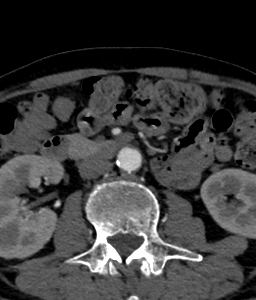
Axial CT angiogram image of the abdomen.
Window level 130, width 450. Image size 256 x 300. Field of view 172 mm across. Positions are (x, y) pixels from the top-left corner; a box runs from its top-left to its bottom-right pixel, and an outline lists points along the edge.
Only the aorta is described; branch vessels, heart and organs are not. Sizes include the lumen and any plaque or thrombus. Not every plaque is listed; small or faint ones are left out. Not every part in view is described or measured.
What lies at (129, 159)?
Patent lumen of the abdominal aorta.
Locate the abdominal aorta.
(116, 148)-(141, 173).
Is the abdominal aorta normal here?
Not aneurysmal, dissected or narrowed.
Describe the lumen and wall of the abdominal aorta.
Patent lumen: outline (128, 148) (134, 149) (139, 157) (138, 165) (130, 171) (121, 167) (118, 158) (119, 152). Calcified plaque: (118, 162), along the right wall.
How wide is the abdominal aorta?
Measuring 18 by 17 mm.